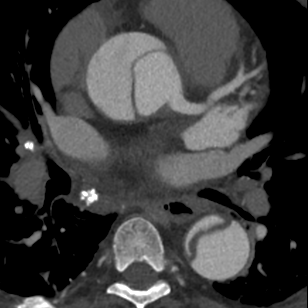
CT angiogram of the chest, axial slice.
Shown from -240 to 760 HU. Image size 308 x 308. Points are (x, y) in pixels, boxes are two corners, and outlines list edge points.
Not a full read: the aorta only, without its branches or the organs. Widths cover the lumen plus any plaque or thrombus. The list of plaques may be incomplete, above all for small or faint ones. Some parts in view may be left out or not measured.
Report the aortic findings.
[{"segment": "proximal ascending aorta", "location": "outline (130, 32) (147, 33) (164, 43) (165, 52) (171, 57) (180, 75) (182, 92) (147, 116) (137, 116) (133, 120) (117, 120) (107, 116) (91, 100) (86, 83) (87, 66) (91, 56) (100, 48) (103, 39) (110, 39) (121, 33)", "finding": "dissection", "true lumen": "(157, 88), along the left wall, about 380 HU", "false lumen": "outline (130, 32) (147, 33) (163, 42) (165, 49) (147, 53) (133, 67) (130, 97) (131, 105) (134, 108) (134, 119) (117, 120) (107, 116) (91, 100) (86, 83) (87, 66) (91, 56) (100, 48) (104, 40) (121, 33), along the right wall, about 340 HU"},
{"segment": "descending aorta", "location": "outline (211, 214) (216, 214) (225, 220) (238, 222) (252, 237) (253, 255) (243, 273) (235, 274) (223, 280) (209, 279) (198, 273) (190, 264) (190, 257) (185, 249) (186, 235) (196, 222)", "finding": "dissected, with a true and a false lumen", "true lumen": "outline (211, 214) (216, 214) (223, 219) (223, 222) (216, 223) (205, 230) (201, 229) (186, 243) (186, 235) (192, 226), on the right anterior side, about 370 HU", "false lumen": "(234, 255), near 380 HU"}]
The ascending aorta is involved: Stanford type A.